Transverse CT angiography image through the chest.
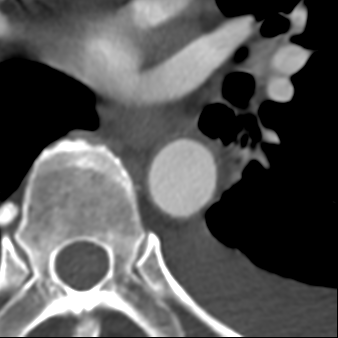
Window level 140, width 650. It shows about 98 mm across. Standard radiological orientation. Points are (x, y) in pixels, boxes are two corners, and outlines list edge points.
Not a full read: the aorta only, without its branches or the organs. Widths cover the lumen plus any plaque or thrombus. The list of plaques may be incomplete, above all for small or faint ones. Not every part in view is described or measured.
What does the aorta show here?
Descending thoracic aorta: (144, 138)-(219, 217)
- finding: single lumen, without aneurysm or stenosis
- size: about 23 mm across